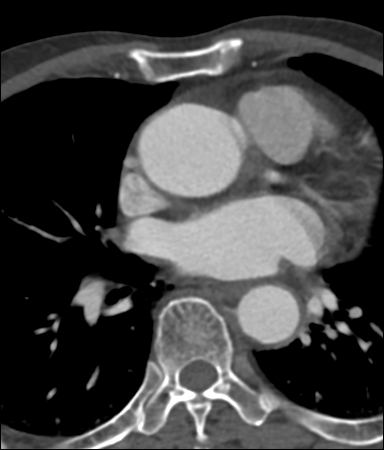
Transverse CT angiogram image through the chest.
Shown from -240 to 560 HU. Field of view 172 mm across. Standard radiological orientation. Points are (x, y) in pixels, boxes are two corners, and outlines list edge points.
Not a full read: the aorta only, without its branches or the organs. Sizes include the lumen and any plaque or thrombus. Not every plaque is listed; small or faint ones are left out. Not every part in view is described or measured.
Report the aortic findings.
Ascending aorta outline (183, 104) (201, 105) (236, 119) (245, 134) (245, 146) (240, 154) (240, 164) (234, 178) (224, 188) (208, 195) (181, 195) (169, 192) (156, 185) (140, 163) (138, 146) (141, 132) (156, 116): mildly dilated, about 41 mm wide, cut at a slant. Patent lumen: near 340 HU.
Descending thoracic aorta outline (264, 285) (288, 291) (297, 306) (297, 322) (293, 332) (275, 342) (261, 342) (246, 333) (237, 314) (242, 298) (250, 290): no aneurysm, dissection or stenosis, 27 x 26 mm. Patent lumen: near 330 HU.